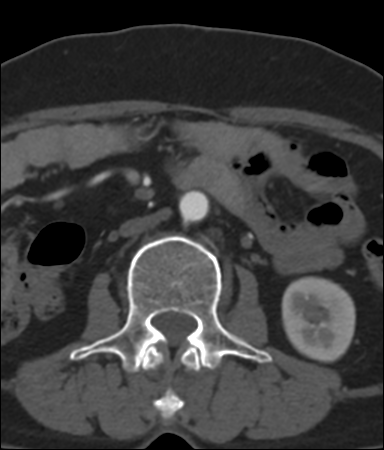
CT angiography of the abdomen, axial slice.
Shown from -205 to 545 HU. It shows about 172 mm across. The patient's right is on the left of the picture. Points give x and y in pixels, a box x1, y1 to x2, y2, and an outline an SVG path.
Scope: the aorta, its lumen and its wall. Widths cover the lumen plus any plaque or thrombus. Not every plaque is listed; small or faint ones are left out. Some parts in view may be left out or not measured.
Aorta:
Abdominal aorta x1=182 y1=192 x2=206 y2=219: single lumen, without aneurysm or stenosis, measuring 13 by 11 mm.
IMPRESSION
No aneurysm, dissection or stenosis here.